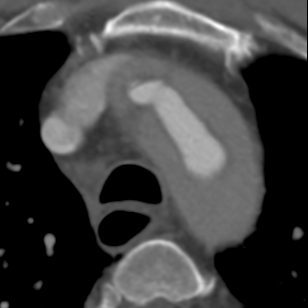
Transverse CT angiogram image through the upper chest.
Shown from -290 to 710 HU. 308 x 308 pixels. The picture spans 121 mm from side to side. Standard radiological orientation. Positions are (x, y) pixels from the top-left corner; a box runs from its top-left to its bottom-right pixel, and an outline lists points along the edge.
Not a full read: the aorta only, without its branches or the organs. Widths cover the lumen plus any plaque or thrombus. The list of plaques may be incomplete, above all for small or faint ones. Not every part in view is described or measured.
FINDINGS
Aortic arch outline (156, 60) (172, 62) (211, 84) (252, 125) (256, 136) (256, 160) (263, 176) (263, 200) (257, 213) (237, 237) (207, 242) (190, 227) (161, 167) (144, 150) (120, 114) (121, 88) (130, 81) (135, 71) (149, 69): dissected, with a true and a false lumen, cut lengthwise, about 38 mm wide. True lumen: outline (156, 72) (167, 83) (175, 81) (206, 117) (206, 126) (227, 150) (228, 166) (235, 153) (235, 167) (211, 198) (181, 177) (175, 153) (163, 138) (166, 131) (157, 129) (162, 120) (149, 117) (152, 108) (128, 101) (128, 92) (155, 79), about 370 HU. False lumen: (229, 209), near 140 HU.
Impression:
Dissection of the aortic arch.